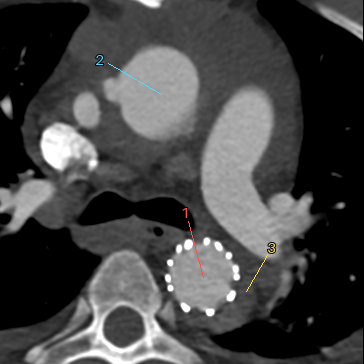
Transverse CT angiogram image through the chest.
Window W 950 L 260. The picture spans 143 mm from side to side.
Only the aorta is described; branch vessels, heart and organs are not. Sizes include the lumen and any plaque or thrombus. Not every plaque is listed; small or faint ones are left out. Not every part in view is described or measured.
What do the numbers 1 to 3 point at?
1. True lumen of the descending thoracic aorta.
2. Patent lumen of the ascending aorta.
3. Non-calcified plaque or thrombus in the descending thoracic aorta.
Dissection of the descending thoracic aorta.